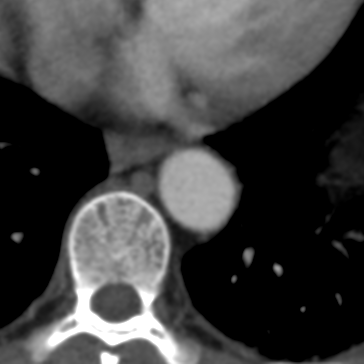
CT angiography of the chest, axial slice.
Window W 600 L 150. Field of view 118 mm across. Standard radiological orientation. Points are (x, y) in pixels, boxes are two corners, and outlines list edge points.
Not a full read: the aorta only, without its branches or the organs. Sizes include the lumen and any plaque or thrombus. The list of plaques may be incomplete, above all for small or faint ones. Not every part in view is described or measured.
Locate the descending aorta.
(163, 152)-(230, 227).
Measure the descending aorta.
25 x 22 mm.
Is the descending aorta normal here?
Normal.
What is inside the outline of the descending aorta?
Patent lumen: about 250 HU.